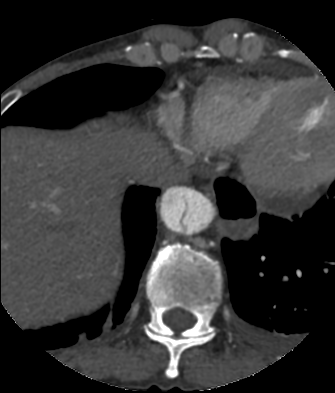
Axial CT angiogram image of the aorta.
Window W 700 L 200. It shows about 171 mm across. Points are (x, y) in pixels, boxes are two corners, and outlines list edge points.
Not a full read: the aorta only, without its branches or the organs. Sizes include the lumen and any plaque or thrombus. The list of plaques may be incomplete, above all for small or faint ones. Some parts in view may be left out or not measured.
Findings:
Aorta (161, 187)-(213, 233): dissected, with a true and a false lumen, short axis about 23 mm (oblique cut). True lumen: outline (167, 191) (173, 199) (182, 203) (180, 231) (172, 230) (161, 216) (162, 197), on the right side, near 360 HU. False lumen: outline (173, 187) (197, 191) (209, 201) (213, 215) (205, 227) (192, 233) (184, 231) (186, 228) (182, 224) (182, 219) (186, 211) (183, 209) (183, 203) (170, 194), along the left wall, about 350 HU.
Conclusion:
Dissection of the aorta.